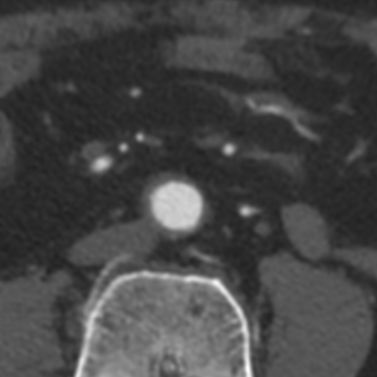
CT angiography of the abdomen, axial slice.
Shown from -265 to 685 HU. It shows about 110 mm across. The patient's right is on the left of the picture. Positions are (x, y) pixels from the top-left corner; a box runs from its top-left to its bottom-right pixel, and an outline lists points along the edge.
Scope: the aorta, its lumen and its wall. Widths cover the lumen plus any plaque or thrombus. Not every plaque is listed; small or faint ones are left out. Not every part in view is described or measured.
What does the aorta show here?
Abdominal aorta (143, 170)-(207, 241): no aneurysm, dissection or stenosis, measuring 21 by 18 mm. Patent lumen: outline (169, 182) (188, 184) (200, 194) (200, 217) (190, 229) (169, 229) (152, 212) (150, 196), about 490 HU. Non-calcified wall material: (147, 188), along the right wall, about 40 HU.